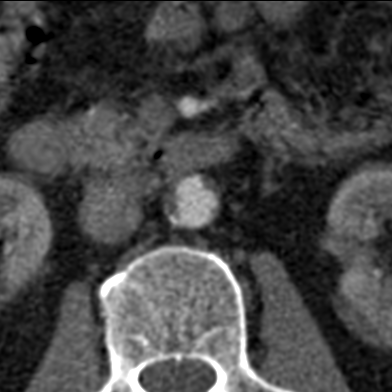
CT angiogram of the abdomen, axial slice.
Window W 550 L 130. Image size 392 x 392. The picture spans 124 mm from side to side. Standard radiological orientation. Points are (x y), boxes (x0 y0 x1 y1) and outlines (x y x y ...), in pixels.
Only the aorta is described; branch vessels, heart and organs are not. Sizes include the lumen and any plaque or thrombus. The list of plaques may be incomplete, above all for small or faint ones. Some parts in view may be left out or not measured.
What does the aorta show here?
Abdominal aorta (165 176 217 226): wall thickened by plaque or thrombus, with at most mild narrowing of the lumen, 18 x 15 mm. Contrast-filled lumen: (195 205), taking 65% of the vessel's area. Non-calcified plaque or thrombus: (171 199), on the right side; (209 184), on the left anterior side.